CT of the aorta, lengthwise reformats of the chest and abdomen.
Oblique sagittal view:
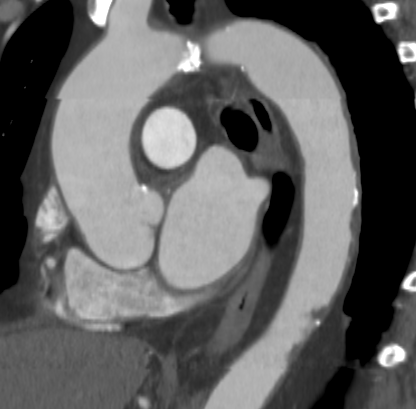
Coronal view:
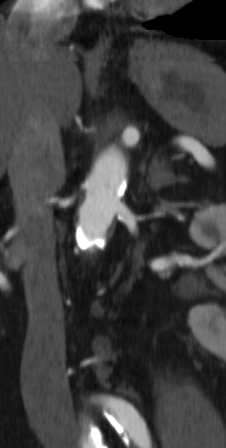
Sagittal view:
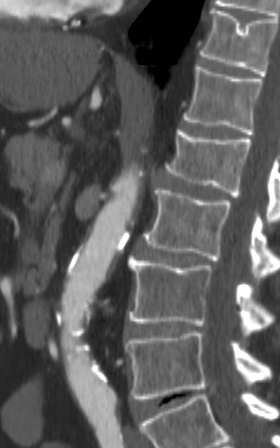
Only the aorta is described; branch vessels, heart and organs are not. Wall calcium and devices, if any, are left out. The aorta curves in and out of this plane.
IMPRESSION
This is an arterial-phase CT angiogram. Attenuation in the aorta is near 390 HU. Aorta of a patient over 70, with age-related change at most.